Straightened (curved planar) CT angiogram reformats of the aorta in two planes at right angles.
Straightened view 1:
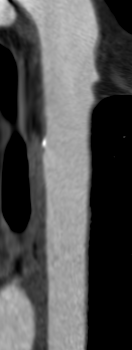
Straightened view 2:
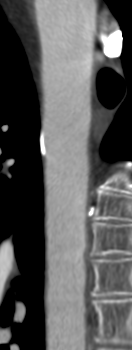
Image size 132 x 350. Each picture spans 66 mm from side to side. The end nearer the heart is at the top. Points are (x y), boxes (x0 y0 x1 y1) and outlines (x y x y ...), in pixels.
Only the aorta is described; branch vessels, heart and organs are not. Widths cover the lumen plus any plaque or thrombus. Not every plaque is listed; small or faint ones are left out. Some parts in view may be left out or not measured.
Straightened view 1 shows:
Aorta from the ascending part to the descending thoracic part (24 0 98 349): single lumen, without aneurysm or stenosis, greatest width here about 29 mm. Calcified plaque: (44 143).
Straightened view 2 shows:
Aorta from the ascending part to the descending thoracic part (34 0 95 349): single lumen, without aneurysm or stenosis, up to about 28 mm wide on this picture. Calcified plaque: (42 147).
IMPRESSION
No aneurysm, dissection or stenosis here. Atherosclerosis, with aortic wall calcification.